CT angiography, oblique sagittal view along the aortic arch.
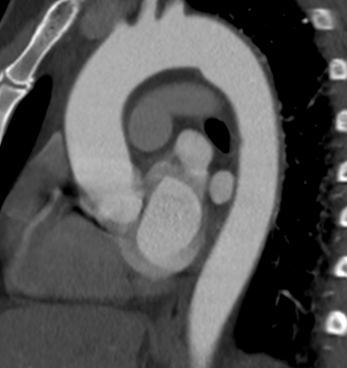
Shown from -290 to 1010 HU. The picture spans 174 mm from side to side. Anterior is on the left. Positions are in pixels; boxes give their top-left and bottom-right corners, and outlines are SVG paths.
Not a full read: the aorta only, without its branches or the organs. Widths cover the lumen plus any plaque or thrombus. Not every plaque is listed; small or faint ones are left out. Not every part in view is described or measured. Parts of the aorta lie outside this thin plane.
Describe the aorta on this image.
Aorta from the ascending part to the descending thoracic part x1=65 y1=0 x2=278 y2=367: not aneurysmal, dissected or narrowed, greatest width here about 30 mm.